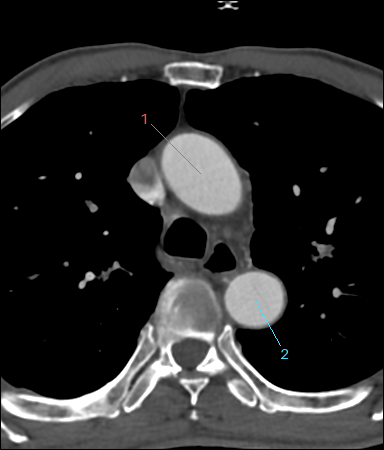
Transverse CT angiogram image through the chest.
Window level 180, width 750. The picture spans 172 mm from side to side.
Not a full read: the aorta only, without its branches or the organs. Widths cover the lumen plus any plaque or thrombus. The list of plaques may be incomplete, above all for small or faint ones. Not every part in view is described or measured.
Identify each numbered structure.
1. Lumen of the ascending aorta.
2. Lumen of the descending aorta.
No aneurysm, dissection or stenosis here.